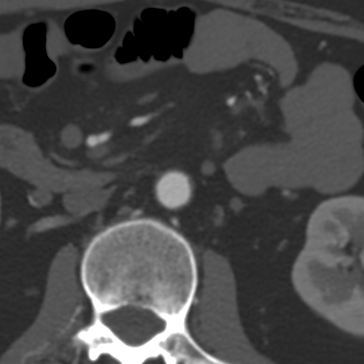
CT angiography of the abdomen, axial slice.
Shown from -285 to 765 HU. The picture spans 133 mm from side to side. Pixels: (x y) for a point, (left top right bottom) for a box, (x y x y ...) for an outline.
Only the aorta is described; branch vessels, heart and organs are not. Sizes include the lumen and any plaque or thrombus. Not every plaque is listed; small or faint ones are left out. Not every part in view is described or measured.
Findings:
Abdominal aorta (156 170 193 207): no aneurysm, dissection or stenosis, measuring 14 by 14 mm. Contrast-filled lumen: near 400 HU.
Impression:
No aneurysm, dissection or stenosis here.